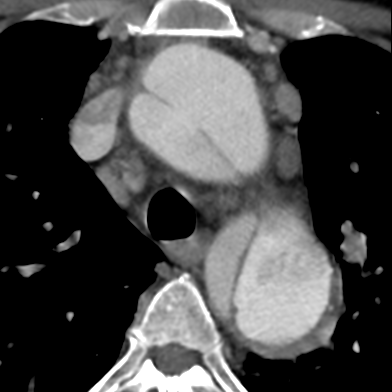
Axial CT angiography image of the chest.
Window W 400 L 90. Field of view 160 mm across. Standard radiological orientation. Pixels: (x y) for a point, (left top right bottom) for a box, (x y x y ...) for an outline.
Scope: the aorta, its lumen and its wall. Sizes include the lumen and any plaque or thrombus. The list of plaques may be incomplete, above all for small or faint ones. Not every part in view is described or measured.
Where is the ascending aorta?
(129 42 268 180).
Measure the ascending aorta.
About 51 mm wide, cut at a slant.
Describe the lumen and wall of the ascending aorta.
True lumen: outline (137 93 153 96 186 119 204 137 205 142 222 155 237 178 197 179 183 170 177 170 139 141 129 122 129 105 131 98), along the right posterior wall, about 180 HU. False lumen: outline (180 42 205 44 210 50 240 63 253 78 268 132 268 149 260 167 252 173 236 174 223 155 206 142 195 126 164 101 145 92 142 72 146 66 163 48), along the left anterior wall, near 180 HU.
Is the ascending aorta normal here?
Dissection, with two lumens.
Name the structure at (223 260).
True lumen of the descending aorta.
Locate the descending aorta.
(205 211 340 354).
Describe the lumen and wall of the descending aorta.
True lumen: outline (245 214 251 214 255 221 250 227 253 230 248 241 251 246 238 257 238 271 233 279 235 284 228 310 230 316 222 317 216 314 218 310 211 304 206 285 206 249 232 222), on the right side. False lumen: (280 298), about 200 HU. Non-calcified wall material: (327 314), on the left posterior side; (333 293), on the left side.
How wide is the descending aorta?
About 51 mm wide, cut at a slant.
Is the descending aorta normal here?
Aneurysm with dissection.
Stanford type A dissection, since it involves the ascending aorta.